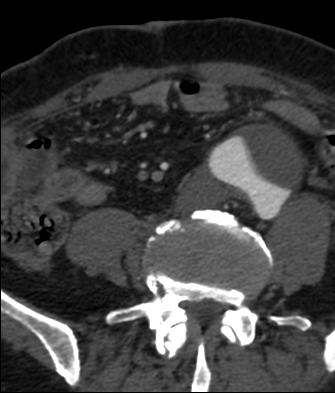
Transverse CT angiogram image through the abdomen.
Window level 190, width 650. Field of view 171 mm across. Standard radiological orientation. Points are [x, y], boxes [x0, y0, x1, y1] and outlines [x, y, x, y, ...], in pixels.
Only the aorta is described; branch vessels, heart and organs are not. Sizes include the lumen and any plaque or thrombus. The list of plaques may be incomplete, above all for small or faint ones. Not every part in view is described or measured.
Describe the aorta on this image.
Abdominal aorta [210, 123, 302, 218]: aneurysmal dilatation, measuring 47 by 44 mm. Patent lumen: outline [235, 136, 243, 141, 254, 171, 265, 181, 289, 191, 279, 206, 279, 210, 270, 218, 262, 218, 257, 213, 253, 202, 244, 190, 211, 172, 212, 151, 221, 143], on the right posterior side, about 300 HU. Non-calcified wall material: outline [222, 181, 244, 191, 253, 205, 245, 205, 234, 199, 225, 190], on the right posterior side; outline [256, 123, 278, 127, 286, 132, 298, 147, 302, 169, 293, 191, 267, 181, 259, 175, 250, 161, 250, 153, 242, 138, 238, 135, 231, 136, 241, 127], along the left anterior wall.